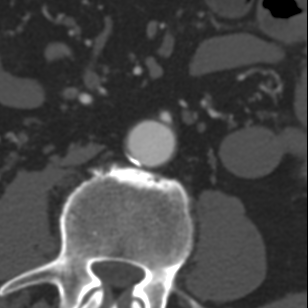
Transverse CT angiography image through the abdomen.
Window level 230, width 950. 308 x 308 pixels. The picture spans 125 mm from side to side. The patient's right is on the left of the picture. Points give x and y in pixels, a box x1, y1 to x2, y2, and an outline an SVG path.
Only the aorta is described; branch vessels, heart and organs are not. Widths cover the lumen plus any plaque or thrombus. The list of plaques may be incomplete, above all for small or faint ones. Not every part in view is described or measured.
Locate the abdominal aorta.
x1=128 y1=121 x2=173 y2=164.
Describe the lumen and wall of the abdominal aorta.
Patent lumen: near 360 HU. Wall calcification: (x=135, y=161), on the right posterior side.
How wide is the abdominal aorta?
About 19 mm across.
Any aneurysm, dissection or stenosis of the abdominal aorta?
Single lumen, without aneurysm or stenosis.